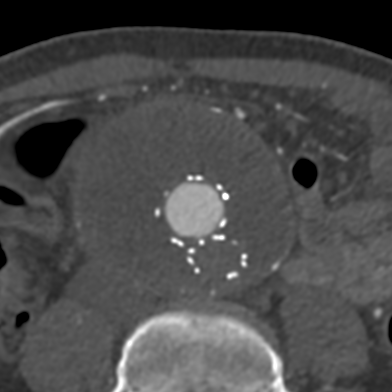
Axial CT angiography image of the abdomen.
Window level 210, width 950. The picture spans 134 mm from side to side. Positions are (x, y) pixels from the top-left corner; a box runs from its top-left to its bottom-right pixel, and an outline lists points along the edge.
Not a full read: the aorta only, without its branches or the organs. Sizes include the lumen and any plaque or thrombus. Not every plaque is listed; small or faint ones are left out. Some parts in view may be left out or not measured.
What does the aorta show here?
[{"segment": "abdominal aorta", "location": "(72, 94)-(296, 295)", "finding": "aneurysmal dilatation", "size": "about 66 mm wide, cut at a slant", "patent lumen": "outline (185, 183) (207, 184) (215, 190) (215, 196) (223, 206) (223, 210) (215, 214) (213, 228) (201, 236) (178, 234) (166, 216) (169, 195)", "non-calcified plaque or thrombus": "(128, 161), around most of the circumference, about 30 HU"}]